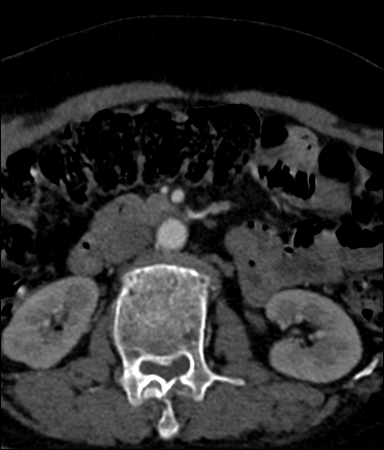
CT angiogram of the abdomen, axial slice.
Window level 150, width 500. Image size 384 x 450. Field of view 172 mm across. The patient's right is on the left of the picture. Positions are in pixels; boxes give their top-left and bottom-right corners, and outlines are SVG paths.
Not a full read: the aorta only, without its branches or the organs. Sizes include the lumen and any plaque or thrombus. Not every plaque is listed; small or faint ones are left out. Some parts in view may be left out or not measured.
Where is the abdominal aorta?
Outline M168 221H178L185 230V237L179 245L163 246L159 242V230Z.
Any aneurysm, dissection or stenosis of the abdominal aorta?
Single lumen, without aneurysm or stenosis.
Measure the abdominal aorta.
Diameter about 12 mm.
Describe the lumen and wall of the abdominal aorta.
Patent lumen: about 210 HU.